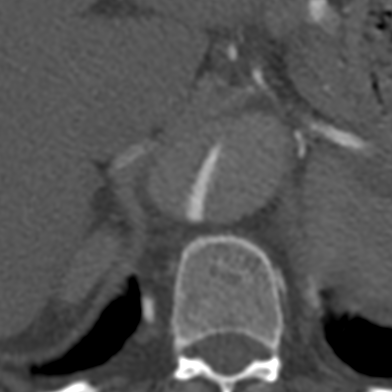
CT angiography of the aorta, axial slice.
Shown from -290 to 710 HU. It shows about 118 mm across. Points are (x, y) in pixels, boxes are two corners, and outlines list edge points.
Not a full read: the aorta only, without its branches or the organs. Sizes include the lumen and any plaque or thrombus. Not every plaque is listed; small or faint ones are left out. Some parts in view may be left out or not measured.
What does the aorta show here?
Aorta (158, 115)-(283, 221): dissected segment, about 28 mm wide, cut at a slant. True lumen: outline (217, 142) (223, 145) (222, 157) (218, 159) (213, 187) (207, 193) (204, 216) (201, 221) (191, 221) (182, 206) (185, 194), on the right posterior side, about 370 HU. Non-calcified wall material: (251, 158), around most of the circumference, about 100 HU.